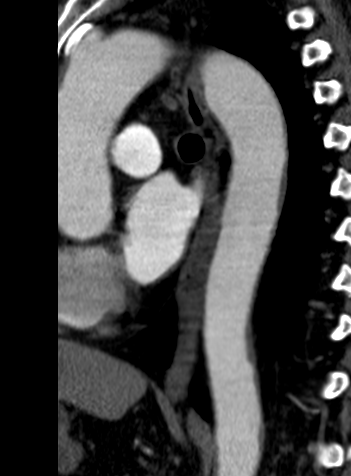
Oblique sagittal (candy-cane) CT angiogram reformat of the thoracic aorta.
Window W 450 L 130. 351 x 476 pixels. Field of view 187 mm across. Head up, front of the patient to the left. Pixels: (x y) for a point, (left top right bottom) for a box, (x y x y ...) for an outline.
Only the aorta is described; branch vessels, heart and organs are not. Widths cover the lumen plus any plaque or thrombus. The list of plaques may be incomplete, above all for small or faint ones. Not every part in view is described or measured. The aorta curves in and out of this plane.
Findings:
Aorta from the ascending part to the arch outline (123 30 153 35 168 50 168 54 164 57 160 69 126 103 112 126 104 150 110 181 109 207 111 215 108 223 57 224 57 93 62 87 69 67 71 59 68 55 69 50 83 33 106 40): mild dilatation in the arch, greatest width here about 38 mm.
Aorta from the descending thoracic part to the diaphragm outline (216 53 246 63 262 78 277 103 285 139 277 214 256 274 244 328 246 359 252 366 259 409 258 460 251 475 218 475 216 401 204 336 209 273 235 162 232 140 205 96 203 66): wider than usual in the descending part, up to about 31 mm wide on this picture.
IMPRESSION
Mild dilatation of the aortic arch and descending aorta.